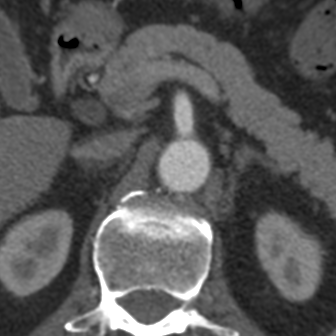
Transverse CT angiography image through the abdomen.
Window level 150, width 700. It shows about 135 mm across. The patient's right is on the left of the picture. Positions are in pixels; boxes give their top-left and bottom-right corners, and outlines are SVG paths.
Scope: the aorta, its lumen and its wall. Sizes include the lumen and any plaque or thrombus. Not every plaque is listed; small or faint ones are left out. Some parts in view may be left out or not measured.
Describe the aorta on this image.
Abdominal aorta: outline M181 138L197 142L206 151L209 162L204 181L192 191L172 189L160 174L162 155L173 142Z
- finding: not aneurysmal, dissected or narrowed
- size: diameter about 21 mm